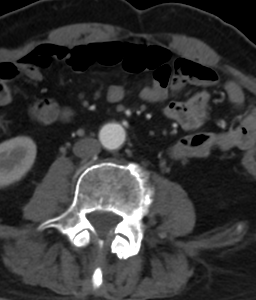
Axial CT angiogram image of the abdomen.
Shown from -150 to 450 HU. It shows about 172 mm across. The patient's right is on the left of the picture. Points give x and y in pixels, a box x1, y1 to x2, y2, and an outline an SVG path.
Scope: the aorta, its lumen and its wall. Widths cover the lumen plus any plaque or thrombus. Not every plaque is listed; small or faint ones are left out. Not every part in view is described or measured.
Findings:
Abdominal aorta x1=100 y1=124 x2=124 y2=148: no aneurysm, dissection or stenosis, 17 x 17 mm. Contrast-filled lumen: about 270 HU.
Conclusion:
No aneurysm, dissection or stenosis here.